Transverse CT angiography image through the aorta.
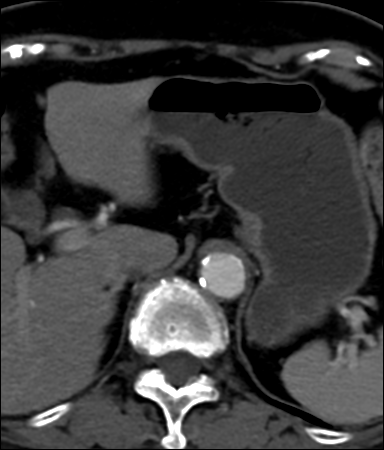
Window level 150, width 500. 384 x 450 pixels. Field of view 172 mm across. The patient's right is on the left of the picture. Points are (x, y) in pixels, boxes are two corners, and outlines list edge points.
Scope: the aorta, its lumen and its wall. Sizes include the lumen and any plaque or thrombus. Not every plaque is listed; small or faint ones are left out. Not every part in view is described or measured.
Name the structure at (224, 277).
Lumen of the aorta.
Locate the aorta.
(198, 248)-(248, 299).
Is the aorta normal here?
Not aneurysmal, dissected or narrowed.
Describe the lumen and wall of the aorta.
Lumen: outline (218, 255) (236, 262) (243, 268) (243, 289) (234, 296) (223, 297) (214, 294) (201, 275) (202, 266) (209, 258), near 220 HU. Non-calcified plaque or thrombus: outline (217, 248) (234, 249) (236, 254) (232, 259) (221, 254) (210, 257) (208, 253), along the anterior wall. Wall calcification: (202, 282), on the right side; (205, 261), along the right anterior wall.
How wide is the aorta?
24 x 23 mm.